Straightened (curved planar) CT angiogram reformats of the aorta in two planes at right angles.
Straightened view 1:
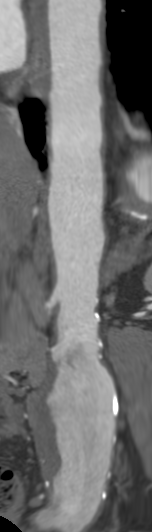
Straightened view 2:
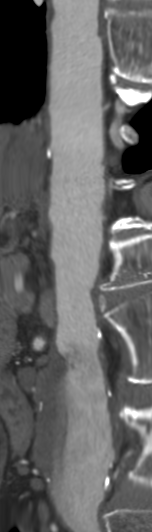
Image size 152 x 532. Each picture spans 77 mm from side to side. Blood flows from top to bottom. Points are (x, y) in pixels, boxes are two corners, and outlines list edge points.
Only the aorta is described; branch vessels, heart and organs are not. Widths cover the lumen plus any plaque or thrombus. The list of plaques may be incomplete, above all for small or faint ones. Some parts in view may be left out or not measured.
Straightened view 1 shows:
Aorta from the descending thoracic part to the abdominal part outline (48, 0) (100, 0) (104, 16) (98, 68) (100, 115) (104, 116) (101, 141) (105, 155) (100, 167) (104, 239) (95, 293) (99, 305) (93, 310) (101, 322) (62, 329) (53, 297) (57, 268) (48, 209) (52, 161): mildly dilated in the abdominal part, up to about 27 mm wide on this picture. Calcified plaque: (97, 316).
Abdominal aorta outline (89, 325) (97, 325) (102, 364) (118, 405) (115, 464) (91, 527) (66, 531) (42, 512) (52, 500) (43, 486) (31, 417) (42, 390) (36, 387) (49, 374) (52, 337) (58, 328): aneurysmal, greatest width here about 41 mm. Patent lumen: outline (89, 325) (97, 328) (98, 361) (114, 386) (111, 420) (115, 440) (93, 516) (78, 531) (66, 531) (48, 516) (50, 511) (54, 516) (59, 507) (54, 480) (63, 464) (56, 414) (48, 401) (61, 361) (53, 358) (51, 348) (59, 342) (59, 330), about 240 HU. Non-calcified wall material: outline (51, 359) (60, 362) (47, 402) (53, 408) (62, 464) (53, 480) (52, 499) (58, 501) (58, 507) (47, 512) (45, 507) (52, 500) (44, 479) (44, 464) (36, 454) (33, 435) (36, 429) (32, 416) (40, 398) (37, 394) (42, 390) (37, 387) (46, 381); (55, 340); outline (113, 451) (115, 452) (113, 458) (115, 464) (114, 469) (109, 472) (110, 455). Calcified plaque: (100, 344); (103, 495); (115, 405).
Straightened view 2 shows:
Aorta from the descending thoracic part to the abdominal part outline (48, 0) (102, 0) (105, 6) (100, 66) (100, 88) (106, 102) (98, 258) (102, 269) (92, 305) (94, 317) (99, 318) (95, 322) (98, 330) (58, 324) (53, 227) (48, 216) (52, 176) (46, 151) (51, 142) (47, 128) (51, 94): mild dilatation in the abdominal part, greatest width here about 28 mm. Non-calcified wall material: (51, 12); (101, 8). Calcified plaque: (49, 153).
Abdominal aorta outline (57, 325) (100, 330) (103, 376) (119, 404) (113, 423) (117, 453) (95, 531) (62, 529) (32, 458) (35, 415) (44, 404) (40, 390) (47, 384) (48, 374) (42, 373): aneurysm, up to about 40 mm wide on this picture. Patent lumen: (88, 453). Non-calcified wall material: (51, 440); (112, 409). Calcified plaque: (107, 481).
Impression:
Mild dilatation of the abdominal aorta. Aneurysm of the abdominal aorta. Calcified plaque and non-calcified plaque or thrombus.